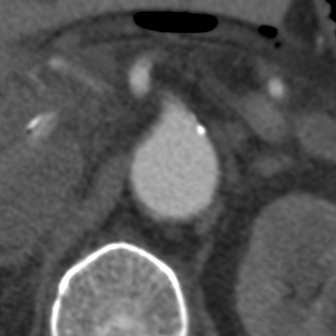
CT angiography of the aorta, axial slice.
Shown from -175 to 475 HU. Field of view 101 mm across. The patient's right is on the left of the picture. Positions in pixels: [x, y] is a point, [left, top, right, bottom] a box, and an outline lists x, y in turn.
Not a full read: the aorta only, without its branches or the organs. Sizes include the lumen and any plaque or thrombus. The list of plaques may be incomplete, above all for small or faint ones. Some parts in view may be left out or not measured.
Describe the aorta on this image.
[{"segment": "aorta", "location": "[131, 121, 217, 219]", "finding": "no aneurysm, dissection or stenosis", "size": "diameter about 28 mm", "calcified plaque": "[200, 129], on the left anterior side"}]